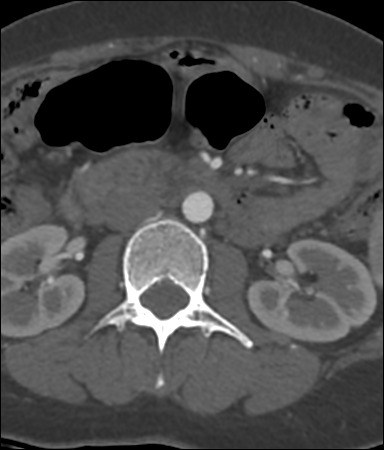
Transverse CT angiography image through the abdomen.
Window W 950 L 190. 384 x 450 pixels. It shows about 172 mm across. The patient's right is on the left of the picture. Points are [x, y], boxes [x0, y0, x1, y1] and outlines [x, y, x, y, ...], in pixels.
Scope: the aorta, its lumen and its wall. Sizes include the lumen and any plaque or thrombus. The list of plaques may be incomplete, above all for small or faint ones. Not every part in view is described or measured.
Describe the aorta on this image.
[{"segment": "abdominal aorta", "location": "outline [193, 194, 205, 194, 210, 199, 210, 214, 201, 221, 190, 219, 183, 210, 183, 203]", "finding": "single lumen, without aneurysm or stenosis", "size": "13 x 12 mm", "lumen": "near 390 HU"}]